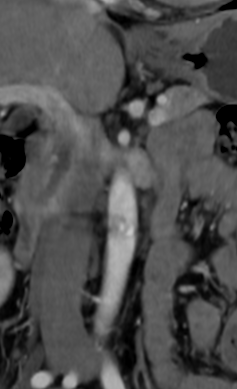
CT angiogram of the abdomen, coronal view.
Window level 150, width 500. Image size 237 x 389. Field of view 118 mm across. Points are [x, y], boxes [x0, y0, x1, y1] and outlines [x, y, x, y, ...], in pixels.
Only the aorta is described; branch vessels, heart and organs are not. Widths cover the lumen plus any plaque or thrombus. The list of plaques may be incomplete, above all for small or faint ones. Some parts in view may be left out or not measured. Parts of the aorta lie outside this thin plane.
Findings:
Abdominal aorta outline [117, 175, 128, 177, 135, 200, 134, 246, 132, 256, 126, 266, 116, 306, 108, 323, 100, 326, 100, 299, 107, 280, 109, 197]: no aneurysm, dissection or stenosis, up to about 14 mm wide on this picture.
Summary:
No aneurysm, dissection or stenosis here.